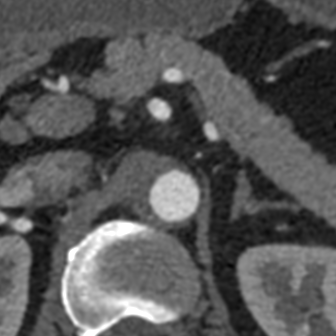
CT angiography of the aorta, axial slice.
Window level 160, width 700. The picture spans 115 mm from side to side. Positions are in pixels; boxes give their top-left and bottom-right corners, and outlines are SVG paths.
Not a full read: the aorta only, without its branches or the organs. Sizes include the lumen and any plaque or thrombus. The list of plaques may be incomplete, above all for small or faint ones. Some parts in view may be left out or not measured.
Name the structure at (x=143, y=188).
Non-calcified plaque or thrombus in the aorta.
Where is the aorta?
Outline M154 163H170L178 167L198 189L194 210L174 226L151 223L132 202V187L138 175Z.
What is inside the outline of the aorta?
Contrast-filled lumen: (x=174, y=196), along the left wall. Non-calcified plaque or thrombus: (x=143, y=188), along the right wall, about 50 HU.
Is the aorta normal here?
No aneurysm, dissection or stenosis.
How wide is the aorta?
23 x 21 mm.